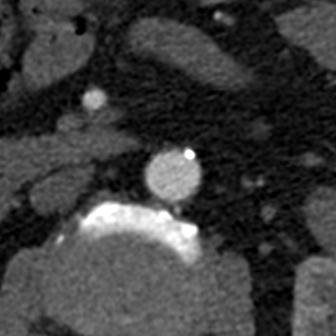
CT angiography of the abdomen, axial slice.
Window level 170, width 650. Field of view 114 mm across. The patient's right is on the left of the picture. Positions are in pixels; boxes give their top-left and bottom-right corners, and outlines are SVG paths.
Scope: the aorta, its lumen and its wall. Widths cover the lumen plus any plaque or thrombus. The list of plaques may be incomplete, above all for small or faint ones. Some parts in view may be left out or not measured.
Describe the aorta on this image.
Abdominal aorta x1=146 y1=151 x2=199 y2=198: not aneurysmal, dissected or narrowed, measuring 19 by 16 mm. Calcified plaque: (x=190, y=154), along the left anterior wall.